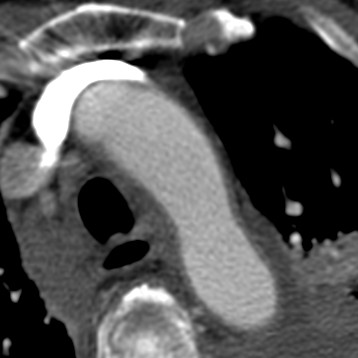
Transverse CT angiography image through the upper chest.
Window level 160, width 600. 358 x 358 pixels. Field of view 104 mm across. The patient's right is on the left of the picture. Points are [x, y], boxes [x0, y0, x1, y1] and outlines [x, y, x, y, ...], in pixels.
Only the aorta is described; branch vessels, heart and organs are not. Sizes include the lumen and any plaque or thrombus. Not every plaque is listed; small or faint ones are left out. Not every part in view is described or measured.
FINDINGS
Aortic arch outline [99, 80, 121, 80, 130, 89, 148, 84, 178, 105, 206, 138, 220, 170, 229, 212, 273, 281, 273, 312, 260, 325, 233, 325, 205, 304, 186, 273, 179, 227, 165, 206, 113, 157, 102, 138, 88, 138, 76, 129, 76, 96]: no aneurysm, dissection or stenosis, seen along its length, about 23 mm in width.
IMPRESSION
No aneurysm, dissection or stenosis here.